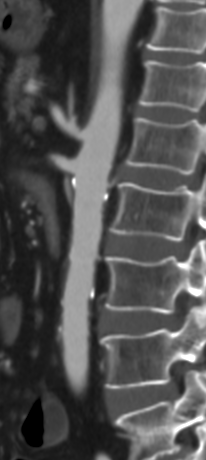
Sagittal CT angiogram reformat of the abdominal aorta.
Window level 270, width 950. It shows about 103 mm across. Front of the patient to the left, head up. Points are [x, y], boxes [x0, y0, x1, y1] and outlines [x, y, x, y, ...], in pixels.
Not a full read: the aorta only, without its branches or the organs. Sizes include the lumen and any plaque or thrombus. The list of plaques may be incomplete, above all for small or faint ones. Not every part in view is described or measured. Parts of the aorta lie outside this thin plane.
Aorta:
Aorta from the descending thoracic part to the abdominal part outline [104, 0, 142, 0, 121, 51, 119, 129, 93, 263, 87, 368, 83, 384, 73, 385, 65, 365, 62, 334, 57, 332, 63, 319, 62, 296, 73, 241, 76, 191, 71, 167, 81, 151, 81, 130, 92, 116, 105, 63]: not aneurysmal, dissected or narrowed, greatest width here about 18 mm. Wall calcification: [74, 181]; [92, 294]; [105, 196].
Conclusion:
No aneurysm, dissection or stenosis here. Atherosclerosis, with aortic wall calcification.